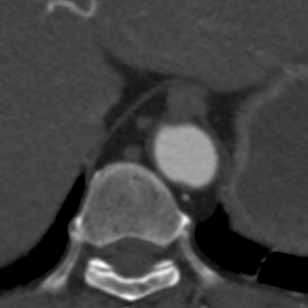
Transverse CT angiogram image through the chest.
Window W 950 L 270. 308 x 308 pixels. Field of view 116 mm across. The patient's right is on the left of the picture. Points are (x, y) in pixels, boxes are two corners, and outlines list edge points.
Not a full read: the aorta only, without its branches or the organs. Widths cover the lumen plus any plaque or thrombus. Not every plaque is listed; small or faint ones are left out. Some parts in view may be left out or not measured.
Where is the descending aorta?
(156, 125)-(215, 185).
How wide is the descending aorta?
Short axis about 21 mm (oblique cut).
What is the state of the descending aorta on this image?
Not aneurysmal, dissected or narrowed.
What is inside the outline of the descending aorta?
Contrast-filled lumen: about 390 HU.